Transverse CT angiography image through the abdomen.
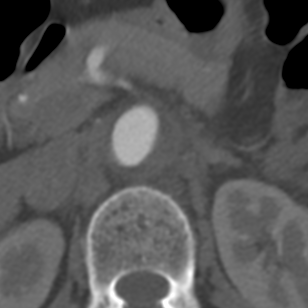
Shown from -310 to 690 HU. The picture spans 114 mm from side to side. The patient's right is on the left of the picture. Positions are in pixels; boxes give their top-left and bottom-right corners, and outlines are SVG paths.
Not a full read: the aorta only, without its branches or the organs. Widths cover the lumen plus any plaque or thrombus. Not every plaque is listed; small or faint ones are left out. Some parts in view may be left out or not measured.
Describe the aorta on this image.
Abdominal aorta x1=114 y1=110 x2=156 y2=164: not aneurysmal, dissected or narrowed, short axis about 15 mm (oblique cut). Patent lumen: near 370 HU.